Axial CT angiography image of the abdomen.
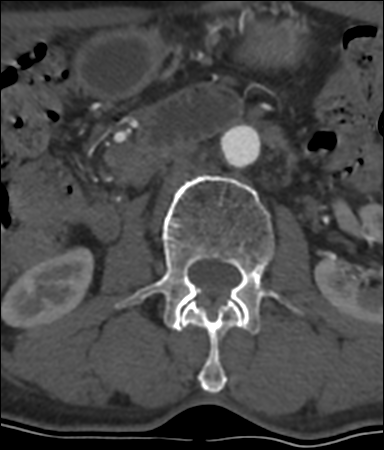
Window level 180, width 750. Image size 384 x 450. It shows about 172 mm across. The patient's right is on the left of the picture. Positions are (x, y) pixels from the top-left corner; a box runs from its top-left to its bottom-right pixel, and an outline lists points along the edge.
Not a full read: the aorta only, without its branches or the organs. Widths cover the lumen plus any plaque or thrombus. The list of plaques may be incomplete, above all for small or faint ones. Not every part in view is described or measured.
Aorta:
Abdominal aorta outline (235, 125) (251, 126) (260, 140) (257, 158) (243, 167) (230, 164) (221, 148) (222, 135): single lumen, without aneurysm or stenosis, about 19 mm across. Contrast-filled lumen: near 350 HU.
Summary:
No aneurysm, dissection or stenosis here.